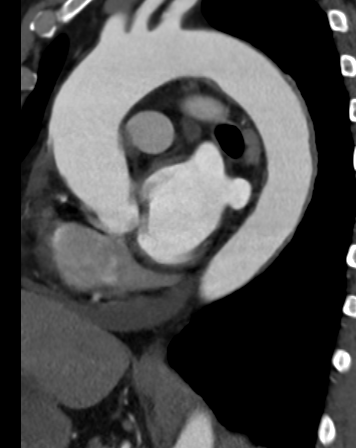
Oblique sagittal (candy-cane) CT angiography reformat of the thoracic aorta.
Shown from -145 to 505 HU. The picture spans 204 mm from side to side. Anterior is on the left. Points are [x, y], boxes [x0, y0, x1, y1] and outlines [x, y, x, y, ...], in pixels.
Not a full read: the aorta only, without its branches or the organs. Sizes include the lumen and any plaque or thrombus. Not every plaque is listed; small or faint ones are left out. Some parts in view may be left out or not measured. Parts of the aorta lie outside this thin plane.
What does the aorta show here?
Aorta from the ascending part to the descending thoracic part [49, 12, 317, 298]: mildly dilated in the arch, greatest width here about 39 mm. Non-calcified wall material: [276, 252]; [307, 197]; [312, 152].
Aorta [175, 414, 212, 447]: unremarkable, cut off-center by this plane.